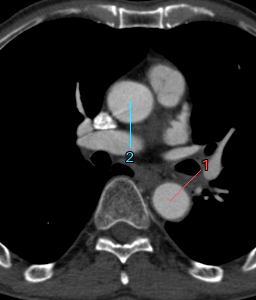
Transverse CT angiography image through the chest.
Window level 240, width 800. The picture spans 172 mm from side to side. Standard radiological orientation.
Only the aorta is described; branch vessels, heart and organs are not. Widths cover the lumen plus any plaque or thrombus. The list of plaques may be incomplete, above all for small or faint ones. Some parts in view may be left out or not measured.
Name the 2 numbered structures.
1. Lumen of the descending aorta.
2. Lumen of the proximal ascending aorta.
No aneurysm, dissection or stenosis here.